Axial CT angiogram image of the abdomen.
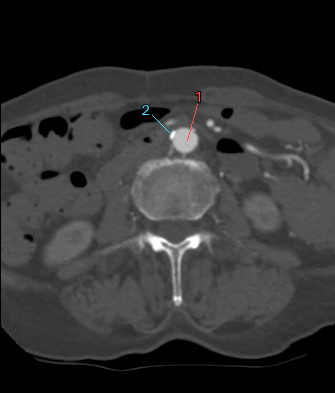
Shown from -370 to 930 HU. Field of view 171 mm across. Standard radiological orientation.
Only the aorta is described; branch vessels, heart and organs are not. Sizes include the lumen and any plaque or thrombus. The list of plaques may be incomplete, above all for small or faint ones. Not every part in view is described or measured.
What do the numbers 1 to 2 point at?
1. Patent lumen of the abdominal aorta.
2. Wall calcification in the abdominal aorta.
No aneurysm, dissection or stenosis here. Calcified plaque.